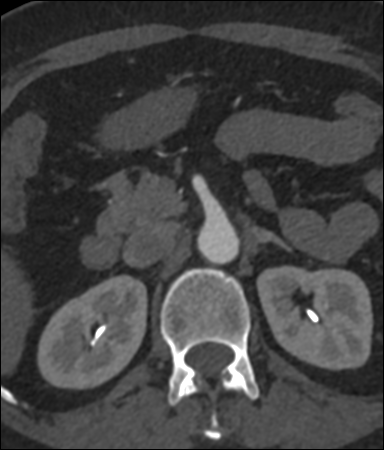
Transverse CT angiography image through the aorta.
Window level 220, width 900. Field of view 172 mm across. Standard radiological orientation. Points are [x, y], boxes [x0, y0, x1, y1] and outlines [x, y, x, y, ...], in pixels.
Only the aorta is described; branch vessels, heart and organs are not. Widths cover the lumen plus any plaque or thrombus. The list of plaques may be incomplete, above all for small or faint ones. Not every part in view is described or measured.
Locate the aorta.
[198, 219, 237, 261].
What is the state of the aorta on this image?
Normal.
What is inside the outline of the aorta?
Patent lumen: about 340 HU.
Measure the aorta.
20 x 17 mm.